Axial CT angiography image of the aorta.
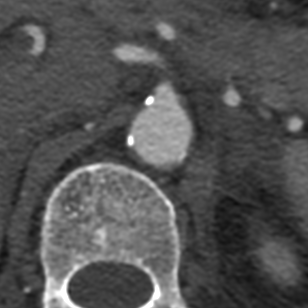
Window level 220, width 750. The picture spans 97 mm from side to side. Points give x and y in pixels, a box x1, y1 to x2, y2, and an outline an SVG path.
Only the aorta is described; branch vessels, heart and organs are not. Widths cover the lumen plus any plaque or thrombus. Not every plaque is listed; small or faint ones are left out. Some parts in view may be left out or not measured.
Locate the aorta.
Outline M146 101H174L185 112L191 136L181 161L151 164L126 141V133Z.
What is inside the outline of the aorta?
Patent lumen: near 320 HU. Wall calcification: (x=130, y=140), on the right side; (x=149, y=101), on the right anterior side.
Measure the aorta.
About 20 mm across.
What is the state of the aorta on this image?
No aneurysm, dissection or stenosis.